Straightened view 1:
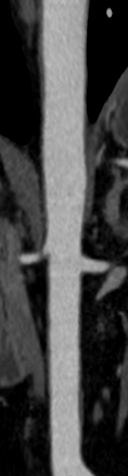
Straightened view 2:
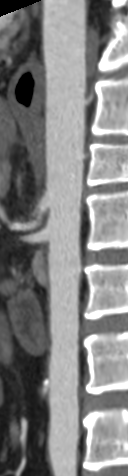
Straightened (curved planar) CT angiogram reformats of the aorta in two planes at right angles.
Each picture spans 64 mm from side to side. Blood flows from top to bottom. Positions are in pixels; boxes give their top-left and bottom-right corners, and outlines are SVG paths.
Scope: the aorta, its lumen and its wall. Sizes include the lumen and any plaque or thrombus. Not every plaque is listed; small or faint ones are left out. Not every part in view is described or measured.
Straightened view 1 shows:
Aorta from the descending thoracic part to the abdominal part x1=42 y1=0 x2=90 y2=475: normal, up to about 20 mm wide on this picture.
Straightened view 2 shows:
Aorta from the descending thoracic part to the abdominal part x1=38 y1=0 x2=85 y2=475: normal, up to about 20 mm wide on this picture.
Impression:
Normal aorta here.